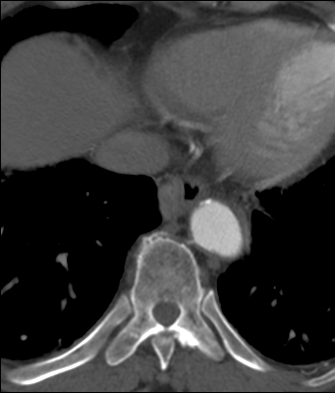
Transverse CT angiogram image through the chest.
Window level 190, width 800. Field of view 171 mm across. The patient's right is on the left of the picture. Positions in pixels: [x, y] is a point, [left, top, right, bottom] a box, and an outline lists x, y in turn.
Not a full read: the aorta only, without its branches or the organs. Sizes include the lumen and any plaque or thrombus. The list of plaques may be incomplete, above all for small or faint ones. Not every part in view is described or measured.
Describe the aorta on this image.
Descending thoracic aorta: [191, 199, 247, 261]
- finding: no aneurysm, dissection or stenosis
- size: about 28 mm wide, cut at a slant
- lumen: outline [215, 202, 231, 212, 239, 228, 240, 244, 234, 253, 223, 254, 214, 249, 208, 249, 194, 240, 191, 223, 195, 211, 200, 206], near 370 HU
- non-calcified plaque or thrombus: outline [224, 202, 238, 206, 247, 218, 247, 246, 244, 252, 232, 261, 216, 261, 204, 251, 206, 248, 223, 255, 230, 255, 235, 254, 240, 248, 240, 228, 232, 212, 222, 205], along the left posterior wall, near 60 HU